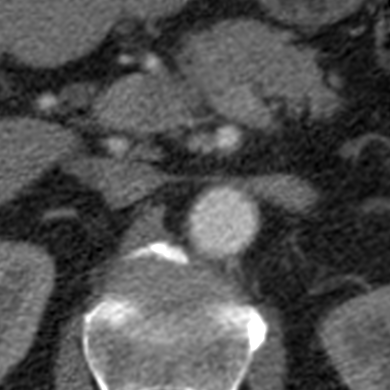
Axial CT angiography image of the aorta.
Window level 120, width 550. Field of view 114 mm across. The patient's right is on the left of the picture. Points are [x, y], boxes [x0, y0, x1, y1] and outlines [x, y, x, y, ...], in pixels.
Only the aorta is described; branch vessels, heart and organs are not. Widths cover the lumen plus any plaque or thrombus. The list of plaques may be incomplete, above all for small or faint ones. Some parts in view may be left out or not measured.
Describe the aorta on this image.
Aorta outline [218, 189, 236, 192, 250, 206, 252, 215, 250, 237, 227, 253, 208, 251, 194, 237, 196, 206]: single lumen, without aneurysm or stenosis, about 18 mm across. Patent lumen: about 210 HU.